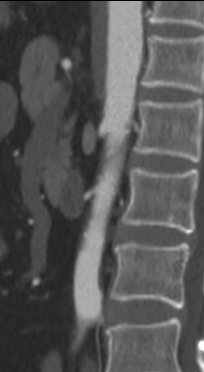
Sagittal CT angiogram reformat of the abdominal aorta.
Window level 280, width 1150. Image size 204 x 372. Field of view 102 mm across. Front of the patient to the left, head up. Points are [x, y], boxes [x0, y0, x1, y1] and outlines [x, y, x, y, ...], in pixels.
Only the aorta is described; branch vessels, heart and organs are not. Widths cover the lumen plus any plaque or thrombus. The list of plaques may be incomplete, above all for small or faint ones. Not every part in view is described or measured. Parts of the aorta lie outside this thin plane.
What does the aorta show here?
Aorta from the diaphragm to the abdominal part outline [107, 1, 141, 1, 142, 59, 131, 115, 134, 119, 121, 175, 123, 182, 108, 212, 106, 223, 109, 226, 101, 250, 101, 311, 98, 319, 86, 326, 79, 321, 75, 308, 75, 242, 83, 226, 91, 183, 104, 144, 99, 125, 104, 116, 106, 97]: single lumen, without aneurysm or stenosis, up to about 18 mm wide on this picture. Non-calcified plaque or thrombus: [79, 244]; [87, 217]; outline [103, 145, 107, 148, 101, 160, 104, 167, 94, 182, 93, 178].